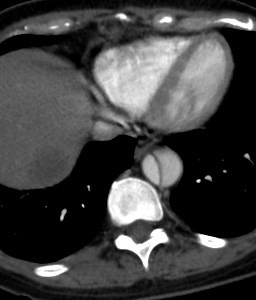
CT angiography of the aorta, axial slice.
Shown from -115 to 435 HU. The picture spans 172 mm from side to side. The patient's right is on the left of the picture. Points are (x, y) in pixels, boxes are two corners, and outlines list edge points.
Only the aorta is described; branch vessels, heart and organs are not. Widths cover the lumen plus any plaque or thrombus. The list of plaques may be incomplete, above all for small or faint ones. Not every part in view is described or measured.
Findings:
Aorta (143, 151)-(180, 185): dissected, with a true and a false lumen, about 24 mm across. True lumen: outline (147, 156) (153, 157) (157, 164) (159, 173) (158, 184) (154, 183) (144, 172) (143, 162), along the right wall. False lumen: outline (161, 151) (167, 151) (174, 155) (180, 164) (178, 176) (167, 185) (162, 185) (162, 169) (157, 155), along the left wall, about 240 HU.
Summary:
Dissection of the aorta.